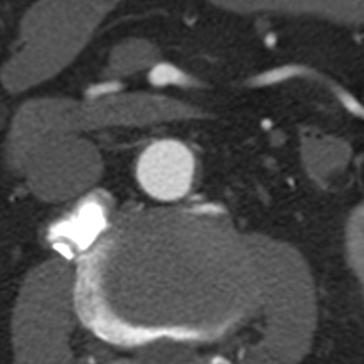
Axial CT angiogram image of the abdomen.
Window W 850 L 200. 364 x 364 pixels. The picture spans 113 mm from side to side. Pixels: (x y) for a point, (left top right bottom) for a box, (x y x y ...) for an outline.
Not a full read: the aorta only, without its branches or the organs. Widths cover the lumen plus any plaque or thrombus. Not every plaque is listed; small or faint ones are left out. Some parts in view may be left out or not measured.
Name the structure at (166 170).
Patent lumen of the abdominal aorta.
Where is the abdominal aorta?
(134 137 200 203).
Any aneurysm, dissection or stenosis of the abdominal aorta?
Single lumen, without aneurysm or stenosis.
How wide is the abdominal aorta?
About 21 mm across.
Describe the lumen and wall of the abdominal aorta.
Patent lumen: outline (154 141 178 141 190 151 194 166 190 187 183 196 159 199 136 176 141 154), near 450 HU.